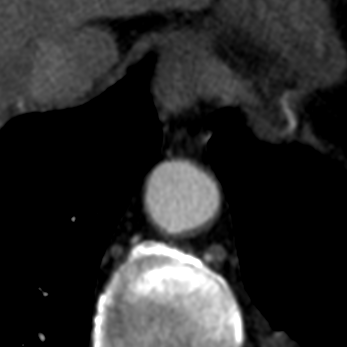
CT angiography of the aorta, axial slice.
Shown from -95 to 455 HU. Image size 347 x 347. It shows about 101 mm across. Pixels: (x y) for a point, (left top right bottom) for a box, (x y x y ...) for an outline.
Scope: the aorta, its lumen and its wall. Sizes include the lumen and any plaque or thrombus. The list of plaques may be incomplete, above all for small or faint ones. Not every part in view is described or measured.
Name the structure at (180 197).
Contrast-filled lumen of the aorta.
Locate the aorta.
Outline (168 162 186 162 217 191 214 223 196 237 172 235 151 212 151 179).
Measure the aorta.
Measuring 23 by 19 mm.
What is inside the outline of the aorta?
Contrast-filled lumen: near 260 HU. Non-calcified wall material: outline (210 217 214 223 200 235 176 237 176 231 195 227), along the left posterior wall.
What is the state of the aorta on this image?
Not aneurysmal, dissected or narrowed.